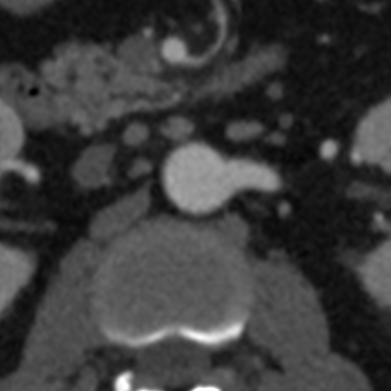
CT angiography of the abdomen, axial slice.
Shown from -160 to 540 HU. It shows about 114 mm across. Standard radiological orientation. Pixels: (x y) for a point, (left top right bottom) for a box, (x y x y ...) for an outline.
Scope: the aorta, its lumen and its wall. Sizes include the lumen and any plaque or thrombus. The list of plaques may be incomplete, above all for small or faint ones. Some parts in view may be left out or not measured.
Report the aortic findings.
Abdominal aorta (166 147 239 208): normal, measuring 21 by 18 mm. Lumen: near 260 HU.